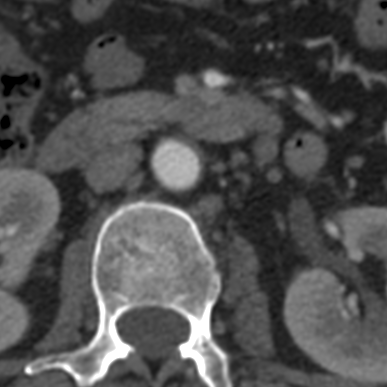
Transverse CT angiogram image through the abdomen.
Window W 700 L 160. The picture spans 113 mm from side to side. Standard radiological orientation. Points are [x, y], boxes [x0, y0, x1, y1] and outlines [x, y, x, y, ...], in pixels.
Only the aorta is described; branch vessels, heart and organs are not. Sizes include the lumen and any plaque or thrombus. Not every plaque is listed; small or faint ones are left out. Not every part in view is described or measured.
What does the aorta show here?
Abdominal aorta: [153, 142, 198, 187]
- finding: normal
- size: measuring 14 by 13 mm